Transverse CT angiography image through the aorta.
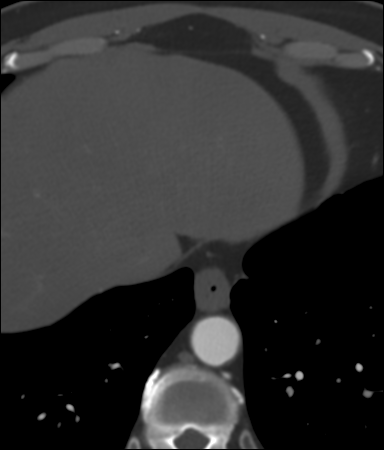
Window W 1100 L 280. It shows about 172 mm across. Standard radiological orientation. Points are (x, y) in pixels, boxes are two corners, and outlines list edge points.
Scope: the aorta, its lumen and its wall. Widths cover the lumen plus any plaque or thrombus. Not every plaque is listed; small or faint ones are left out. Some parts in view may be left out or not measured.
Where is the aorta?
(191, 317)-(239, 365).
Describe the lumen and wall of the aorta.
Lumen: near 470 HU.
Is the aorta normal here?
Not aneurysmal, dissected or narrowed.
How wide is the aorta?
Diameter about 22 mm.